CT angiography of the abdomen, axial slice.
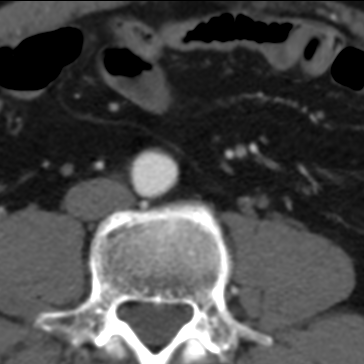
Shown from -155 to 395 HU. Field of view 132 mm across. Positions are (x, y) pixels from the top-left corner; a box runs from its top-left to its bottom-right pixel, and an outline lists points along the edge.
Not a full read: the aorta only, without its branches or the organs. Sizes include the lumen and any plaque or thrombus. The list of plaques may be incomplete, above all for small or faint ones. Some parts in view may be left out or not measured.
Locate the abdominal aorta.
(133, 154)-(175, 194).
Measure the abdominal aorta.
Measuring 16 by 15 mm.
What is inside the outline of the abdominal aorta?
Contrast-filled lumen: about 260 HU.
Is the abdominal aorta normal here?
No aneurysm, dissection or stenosis.